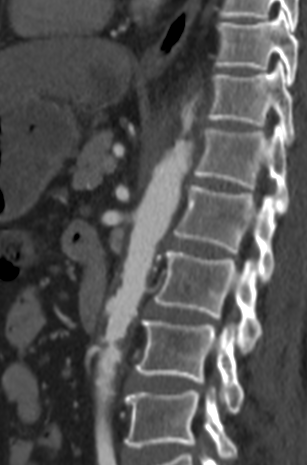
Sagittal CT angiography reformat of the abdominal aorta.
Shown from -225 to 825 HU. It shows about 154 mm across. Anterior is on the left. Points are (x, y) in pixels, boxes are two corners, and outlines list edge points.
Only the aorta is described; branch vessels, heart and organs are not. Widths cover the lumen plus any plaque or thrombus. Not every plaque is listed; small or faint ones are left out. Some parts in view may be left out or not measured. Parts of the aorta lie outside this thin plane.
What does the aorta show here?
Aorta from the diaphragm to the abdominal part outline (194, 80) (204, 80) (208, 103) (192, 153) (199, 158) (189, 161) (195, 163) (189, 179) (180, 180) (184, 196) (163, 235) (164, 253) (156, 258) (139, 321) (133, 331) (99, 334) (113, 277) (128, 255) (133, 215) (157, 164) (149, 158) (160, 136) (156, 125) (169, 124) (169, 111) (180, 106): single lumen, without dissection or stenosis; this cut does not show the true width, cut off-center by this plane. Patent lumen: outline (178, 140) (190, 143) (191, 151) (188, 169) (180, 180) (176, 209) (155, 245) (145, 276) (146, 290) (137, 303) (136, 316) (122, 331) (108, 331) (106, 303) (110, 298) (117, 298) (117, 290) (122, 286) (124, 262) (134, 227) (133, 215) (142, 202) (156, 165). Non-calcified wall material: outline (117, 276) (121, 280) (121, 285) (117, 288) (113, 298) (109, 296) (110, 288) (115, 281) (113, 278); outline (161, 239) (165, 243) (164, 253) (157, 256) (156, 266) (153, 268) (154, 274) (147, 287) (146, 276) (154, 259) (156, 245); outline (194, 80) (204, 81) (203, 92) (207, 96) (201, 113) (204, 121) (197, 128) (200, 136) (196, 146) (178, 139) (160, 162) (151, 161) (154, 155) (149, 151) (160, 136) (157, 126) (169, 124) (169, 111) (180, 106) (183, 96) (192, 91).
Abdominal aorta outline (106, 332) (133, 334) (125, 343) (126, 355) (120, 357) (123, 368) (117, 378) (120, 384) (113, 388) (117, 396) (109, 403) (112, 409) (98, 414) (93, 406) (99, 391) (93, 372) (99, 355) (91, 346): luminal narrowing, only partly in this plane. Patent lumen: outline (112, 342) (121, 353) (120, 360) (113, 366) (114, 375) (109, 381) (111, 392) (102, 401) (97, 384) (101, 358) (99, 350) (108, 347), about 410 HU. Non-calcified wall material: outline (117, 362) (123, 364) (121, 374) (117, 378) (120, 384) (111, 389) (110, 381) (115, 375) (114, 366); outline (127, 332) (133, 334) (125, 343) (128, 351) (123, 356) (115, 343) (118, 338) (124, 340).